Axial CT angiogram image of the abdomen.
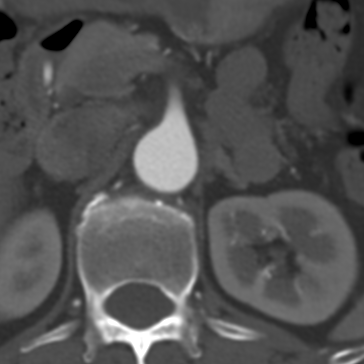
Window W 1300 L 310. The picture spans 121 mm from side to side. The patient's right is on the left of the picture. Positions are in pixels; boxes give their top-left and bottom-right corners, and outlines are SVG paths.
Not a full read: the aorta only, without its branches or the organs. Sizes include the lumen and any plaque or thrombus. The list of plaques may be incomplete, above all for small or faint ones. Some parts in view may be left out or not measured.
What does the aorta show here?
Abdominal aorta outline M151 128H169L187 134L196 145V174L180 190L159 192L147 186L134 169V147Z: not aneurysmal, dissected or narrowed, 22 x 21 mm. Contrast-filled lumen: near 630 HU.